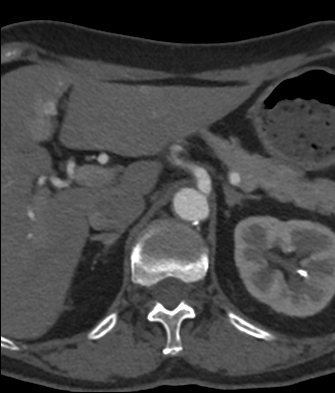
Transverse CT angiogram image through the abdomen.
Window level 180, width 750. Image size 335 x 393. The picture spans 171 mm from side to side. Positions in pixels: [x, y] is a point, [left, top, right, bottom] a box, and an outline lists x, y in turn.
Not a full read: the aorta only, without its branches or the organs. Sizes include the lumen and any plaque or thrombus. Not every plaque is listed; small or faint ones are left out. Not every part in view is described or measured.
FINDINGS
Abdominal aorta outline [197, 187, 205, 190, 207, 213, 197, 223, 191, 223, 177, 214, 174, 208, 174, 199, 183, 189]: not aneurysmal, dissected or narrowed, diameter about 18 mm. Lumen: near 310 HU. Wall calcification: [196, 222], on the posterior side.
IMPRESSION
No aneurysm, dissection or stenosis here. Atherosclerosis, with aortic wall calcification.